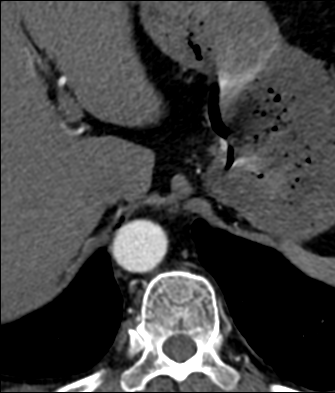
Axial CT angiography image of the chest.
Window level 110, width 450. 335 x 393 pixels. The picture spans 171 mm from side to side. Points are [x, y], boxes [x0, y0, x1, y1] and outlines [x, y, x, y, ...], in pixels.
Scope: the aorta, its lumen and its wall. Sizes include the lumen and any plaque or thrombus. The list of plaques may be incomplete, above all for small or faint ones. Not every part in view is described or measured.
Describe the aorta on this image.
Descending thoracic aorta [114, 221, 165, 270]: single lumen, without aneurysm or stenosis, about 26 mm across.